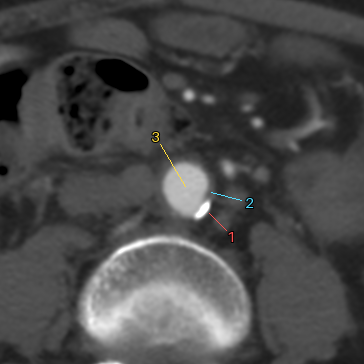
CT angiography of the abdomen, axial slice.
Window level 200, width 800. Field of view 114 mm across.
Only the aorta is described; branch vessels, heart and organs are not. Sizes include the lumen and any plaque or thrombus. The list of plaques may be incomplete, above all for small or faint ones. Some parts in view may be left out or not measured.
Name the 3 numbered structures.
1. Calcified plaque in the abdominal aorta.
2. Non-calcified wall material in the abdominal aorta.
3. Contrast-filled lumen of the abdominal aorta.
No aneurysm, dissection or stenosis here. Atherosclerosis, with calcified and non-calcified wall material.